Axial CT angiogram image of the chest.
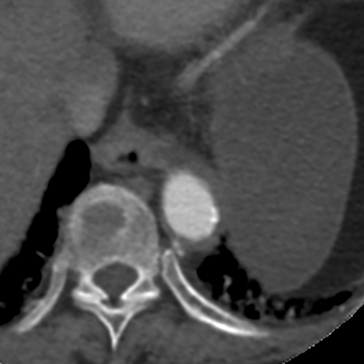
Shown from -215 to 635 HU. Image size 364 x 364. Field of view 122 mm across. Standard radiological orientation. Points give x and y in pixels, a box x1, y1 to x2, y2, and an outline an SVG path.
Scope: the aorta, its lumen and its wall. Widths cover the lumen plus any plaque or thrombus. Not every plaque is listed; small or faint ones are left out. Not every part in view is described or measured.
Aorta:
Descending aorta outline M180 160H197L211 172L213 187L225 210L219 242L208 253H199L179 243L168 232L162 216L164 176Z: single lumen, without aneurysm or stenosis, short axis about 20 mm (oblique cut). Contrast-filled lumen: (x=187, y=203). Non-calcified plaque or thrombus: (x=195, y=169), on the anterior side; (x=205, y=246), along the left posterior wall. Wall calcification: (x=212, y=209), along the left wall; (x=213, y=219), along the left posterior wall.
Impression:
No aneurysm, dissection or stenosis here. Atherosclerosis, with calcified and non-calcified wall material.